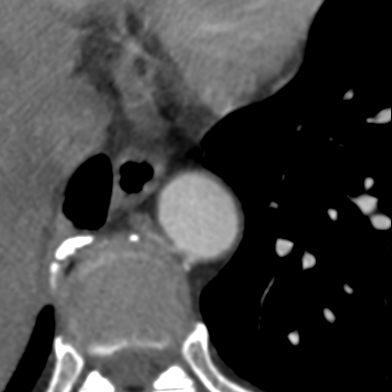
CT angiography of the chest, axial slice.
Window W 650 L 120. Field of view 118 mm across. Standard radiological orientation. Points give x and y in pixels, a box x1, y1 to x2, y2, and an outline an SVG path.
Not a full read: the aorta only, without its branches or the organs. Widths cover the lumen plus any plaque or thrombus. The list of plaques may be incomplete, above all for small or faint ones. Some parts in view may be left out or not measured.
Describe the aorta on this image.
Descending aorta: x1=161 y1=175 x2=235 y2=256
- finding: no aneurysm, dissection or stenosis
- size: 26 x 21 mm
- patent lumen: near 240 HU